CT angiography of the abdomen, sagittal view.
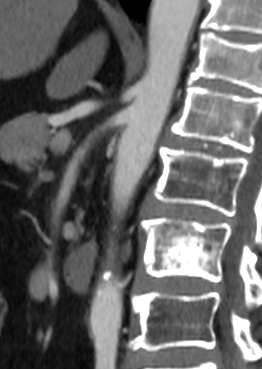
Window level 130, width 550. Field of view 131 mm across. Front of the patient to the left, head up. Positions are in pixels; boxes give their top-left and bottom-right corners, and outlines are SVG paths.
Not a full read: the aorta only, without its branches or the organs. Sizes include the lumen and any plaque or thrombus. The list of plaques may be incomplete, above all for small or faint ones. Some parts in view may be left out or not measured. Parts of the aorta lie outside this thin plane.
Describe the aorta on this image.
Aorta from the descending thoracic part to the abdominal part: outline M154 0H198L197 13L186 37L173 92L152 154L125 205H119L115 200L114 183L119 139L126 127L122 121L134 100L131 94L135 84L149 69L150 19Z
- finding: no aneurysm, dissection or stenosis
- size: up to about 20 mm wide on this picture
Abdominal aorta: outline M105 271H111L115 276L114 279L118 281L121 301L120 327L117 329L116 338H93L91 335L92 302L96 289L103 282L101 277Z
- finding: not aneurysmal, dissected or narrowed
- size: greatest width here about 14 mm
- wall calcification: (x=106, y=276)